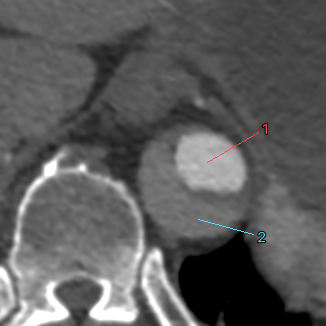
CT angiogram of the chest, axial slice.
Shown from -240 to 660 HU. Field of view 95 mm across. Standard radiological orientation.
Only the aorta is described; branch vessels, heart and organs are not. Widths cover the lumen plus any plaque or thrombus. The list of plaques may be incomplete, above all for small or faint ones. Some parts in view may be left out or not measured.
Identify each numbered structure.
1. True lumen of the descending thoracic aorta.
2. False lumen of the descending thoracic aorta.
Dissection of the descending thoracic aorta.